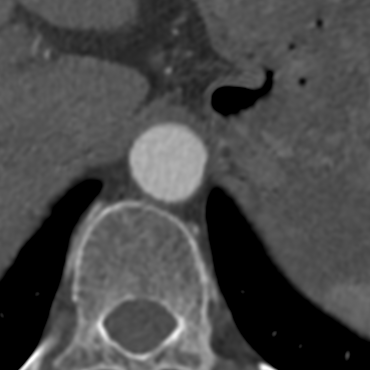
CT angiogram of the aorta, axial slice.
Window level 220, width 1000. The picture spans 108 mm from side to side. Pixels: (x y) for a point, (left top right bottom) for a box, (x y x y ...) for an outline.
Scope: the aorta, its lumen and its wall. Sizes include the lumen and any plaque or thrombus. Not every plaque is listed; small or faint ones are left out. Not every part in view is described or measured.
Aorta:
Aorta (129 125 204 200): not aneurysmal, dissected or narrowed, measuring 22 by 22 mm.
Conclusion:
No aneurysm, dissection or stenosis here.